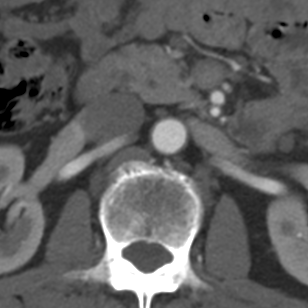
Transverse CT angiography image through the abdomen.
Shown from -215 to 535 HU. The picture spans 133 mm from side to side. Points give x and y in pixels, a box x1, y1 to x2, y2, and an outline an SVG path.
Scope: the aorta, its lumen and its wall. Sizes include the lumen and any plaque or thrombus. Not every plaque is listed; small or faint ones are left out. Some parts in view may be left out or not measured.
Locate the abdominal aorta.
x1=153 y1=119 x2=186 y2=153.
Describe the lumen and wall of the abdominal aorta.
Contrast-filled lumen: about 330 HU.
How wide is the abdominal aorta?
Measuring 15 by 14 mm.
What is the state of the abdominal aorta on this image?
Single lumen, without aneurysm or stenosis.